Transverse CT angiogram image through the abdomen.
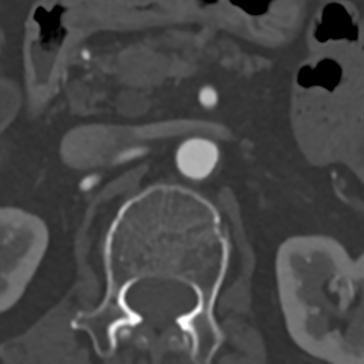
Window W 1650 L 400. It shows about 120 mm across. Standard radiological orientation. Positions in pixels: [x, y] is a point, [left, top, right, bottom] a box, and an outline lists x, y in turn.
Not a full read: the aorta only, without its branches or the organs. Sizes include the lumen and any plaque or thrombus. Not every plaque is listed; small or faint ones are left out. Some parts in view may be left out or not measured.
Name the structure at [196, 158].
Patent lumen of the abdominal aorta.
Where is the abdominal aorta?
[176, 138, 217, 180].
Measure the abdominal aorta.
15 x 14 mm.
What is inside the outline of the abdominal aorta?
Patent lumen: about 710 HU.
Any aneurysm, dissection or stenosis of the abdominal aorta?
No aneurysm, dissection or stenosis.